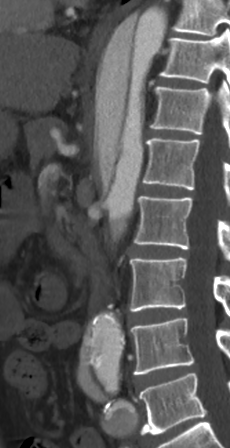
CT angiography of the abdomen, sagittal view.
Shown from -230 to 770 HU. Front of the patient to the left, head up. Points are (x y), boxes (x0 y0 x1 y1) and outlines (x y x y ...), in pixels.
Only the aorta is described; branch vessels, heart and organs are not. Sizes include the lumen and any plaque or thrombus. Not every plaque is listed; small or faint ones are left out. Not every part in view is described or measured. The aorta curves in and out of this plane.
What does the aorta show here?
Aorta from the descending thoracic part to the abdominal part: outline (153 6 165 11 167 25 160 52 153 56 144 79 142 163 133 205 131 213 124 219 125 227 114 240 110 223 92 220 88 214 89 207 100 201 103 195 99 162 93 155 96 76 102 53 114 29 138 10)
- finding: dissected, with a true and a false lumen
- true lumen: outline (153 6 165 11 167 25 140 94 142 163 134 184 132 209 122 232 114 238 110 183 126 145 126 122 130 120 126 116 130 113 130 91 135 88 129 78 135 70 132 42 137 36 136 21), near 420 HU
- false lumen: outline (135 12 136 36 131 39 134 67 128 78 124 123 121 125 125 127 125 145 113 163 115 172 109 179 108 208 101 208 101 215 95 219 89 216 89 207 105 200 102 197 99 158 93 155 96 76 114 29), about 330 HU
Abdominal aorta: (78 299 124 401)
- finding: dissected, with a true and a false lumen
- true lumen: (107 341), near 390 HU
- false lumen: (88 386), about 220 HU